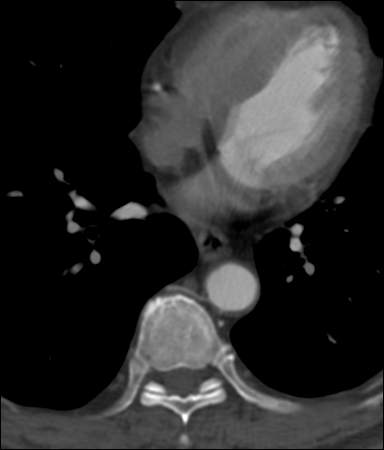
Transverse CT angiogram image through the chest.
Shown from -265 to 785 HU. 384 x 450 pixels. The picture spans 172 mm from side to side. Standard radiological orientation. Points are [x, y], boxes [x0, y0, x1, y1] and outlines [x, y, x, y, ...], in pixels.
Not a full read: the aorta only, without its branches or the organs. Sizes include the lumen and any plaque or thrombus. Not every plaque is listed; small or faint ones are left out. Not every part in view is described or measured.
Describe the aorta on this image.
Descending thoracic aorta: outline [226, 266, 239, 267, 248, 273, 254, 282, 251, 299, 239, 308, 220, 306, 210, 296, 210, 279]
- finding: not aneurysmal, dissected or narrowed
- size: 20 x 19 mm